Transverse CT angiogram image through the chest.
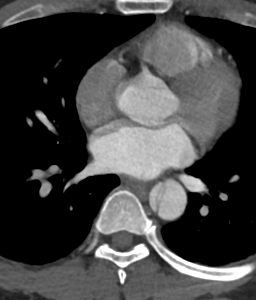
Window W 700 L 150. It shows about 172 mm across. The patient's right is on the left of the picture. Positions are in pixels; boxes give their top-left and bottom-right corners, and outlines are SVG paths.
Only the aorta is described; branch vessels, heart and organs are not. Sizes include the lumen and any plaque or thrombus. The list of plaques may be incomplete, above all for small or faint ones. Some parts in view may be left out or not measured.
Aorta:
Proximal ascending aorta outline M141 79H160L178 100L177 108L161 122H138L133 120L121 110L117 104L116 95L129 85L135 84Z: single lumen, without aneurysm or stenosis, about 29 mm wide, cut at a slant. Patent lumen: near 280 HU.
Descending aorta outline M168 180L176 182L183 189L185 194L184 207L181 213L173 218H163L150 204V193L152 189L159 183Z: dissection, about 25 mm across. True lumen: outline M159 183L160 187L152 207L150 204V195L152 189Z, on the right side, about 280 HU. False lumen: outline M168 180L176 182L183 189L185 194L184 207L181 213L173 218H163L160 216L158 214L159 204L156 203L161 186Z, about 290 HU.
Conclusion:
Dissection of the descending aorta. The ascending aorta is spared here and on the rest of the scan: Stanford type B.